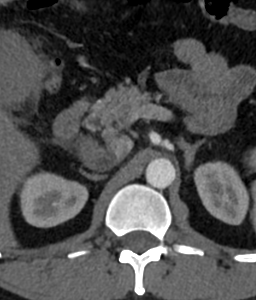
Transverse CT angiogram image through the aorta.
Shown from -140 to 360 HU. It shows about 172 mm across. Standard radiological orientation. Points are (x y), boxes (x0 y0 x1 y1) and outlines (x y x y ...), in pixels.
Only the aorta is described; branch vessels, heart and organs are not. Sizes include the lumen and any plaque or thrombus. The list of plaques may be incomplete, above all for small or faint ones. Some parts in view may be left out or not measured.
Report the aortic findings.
Aorta: (146 158 175 188)
- finding: normal
- size: 21 x 20 mm
- lumen: about 230 HU